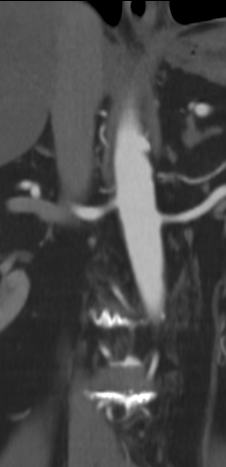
CT angiography of the abdomen, coronal view.
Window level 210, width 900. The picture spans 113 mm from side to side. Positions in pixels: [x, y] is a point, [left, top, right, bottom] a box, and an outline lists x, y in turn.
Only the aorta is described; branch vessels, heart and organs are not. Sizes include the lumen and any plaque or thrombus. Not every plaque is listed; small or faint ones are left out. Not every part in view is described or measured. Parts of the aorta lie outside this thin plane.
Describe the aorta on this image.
Abdominal aorta: [113, 110, 164, 316]
- finding: no aneurysm, dissection or stenosis
- size: up to about 19 mm wide on this picture